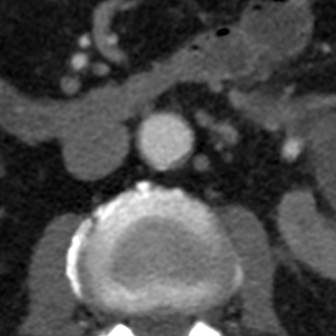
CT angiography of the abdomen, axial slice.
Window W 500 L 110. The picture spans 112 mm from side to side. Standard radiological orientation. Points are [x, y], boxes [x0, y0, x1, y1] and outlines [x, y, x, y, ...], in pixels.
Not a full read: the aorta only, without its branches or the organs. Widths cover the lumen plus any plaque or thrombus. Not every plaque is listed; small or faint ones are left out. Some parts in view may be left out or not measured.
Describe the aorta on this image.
[{"segment": "abdominal aorta", "location": "outline [152, 116, 171, 116, 189, 130, 191, 152, 180, 167, 160, 169, 144, 153, 142, 130]", "finding": "no aneurysm, dissection or stenosis", "size": "19 x 16 mm", "non-calcified plaque or thrombus": "[179, 162], on the left posterior side"}]